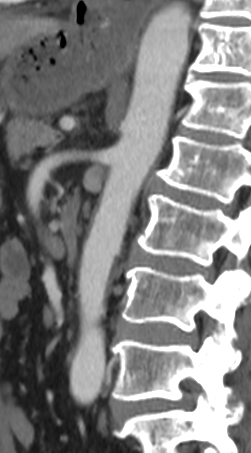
CT angiography of the abdomen, sagittal view.
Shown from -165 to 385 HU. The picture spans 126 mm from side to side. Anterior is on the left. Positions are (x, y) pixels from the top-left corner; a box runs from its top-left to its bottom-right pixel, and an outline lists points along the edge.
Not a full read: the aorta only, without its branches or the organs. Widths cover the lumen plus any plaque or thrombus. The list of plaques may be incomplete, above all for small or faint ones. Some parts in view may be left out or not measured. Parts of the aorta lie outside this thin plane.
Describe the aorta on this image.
Aorta from the descending thoracic part to the abdominal part: outline (167, 3) (192, 8) (188, 11) (194, 16) (192, 36) (175, 84) (173, 113) (160, 151) (130, 203) (99, 315) (103, 319) (103, 379) (94, 398) (81, 402) (71, 388) (71, 368) (83, 326) (79, 282) (84, 236) (122, 136) (142, 37)
- finding: not aneurysmal, dissected or narrowed
- size: up to about 23 mm wide on this picture
- non-calcified plaque or thrombus: (99, 323); (186, 7)